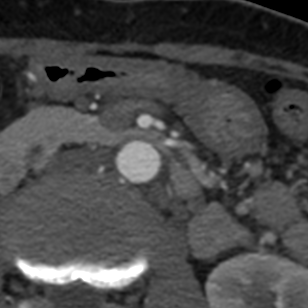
CT angiography of the abdomen, axial slice.
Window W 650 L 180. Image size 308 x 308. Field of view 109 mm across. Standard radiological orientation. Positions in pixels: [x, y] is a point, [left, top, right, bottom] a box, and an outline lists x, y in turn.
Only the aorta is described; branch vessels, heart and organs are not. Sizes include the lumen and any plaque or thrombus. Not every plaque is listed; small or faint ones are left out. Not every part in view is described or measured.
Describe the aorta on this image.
Abdominal aorta [116, 141, 160, 183]: no aneurysm, dissection or stenosis, 16 x 15 mm.